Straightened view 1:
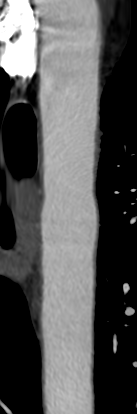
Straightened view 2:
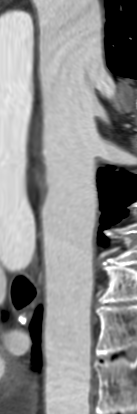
CT angiography: the aorta straightened along its center line, two perpendicular views.
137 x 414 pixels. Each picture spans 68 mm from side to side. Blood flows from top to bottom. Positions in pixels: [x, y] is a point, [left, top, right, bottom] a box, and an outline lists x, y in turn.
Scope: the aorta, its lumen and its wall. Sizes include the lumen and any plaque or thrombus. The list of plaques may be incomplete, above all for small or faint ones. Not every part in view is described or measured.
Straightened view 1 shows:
Aorta from the ascending part to the descending thoracic part [32, 0, 100, 413]: single lumen, without aneurysm or stenosis, greatest width here about 30 mm.
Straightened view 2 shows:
Aorta from the ascending part to the descending thoracic part [30, 0, 106, 413]: single lumen, without aneurysm or stenosis, up to about 32 mm wide on this picture.
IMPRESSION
No aneurysm, dissection or stenosis here.